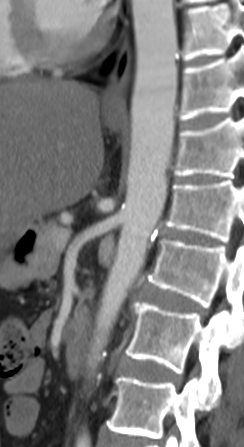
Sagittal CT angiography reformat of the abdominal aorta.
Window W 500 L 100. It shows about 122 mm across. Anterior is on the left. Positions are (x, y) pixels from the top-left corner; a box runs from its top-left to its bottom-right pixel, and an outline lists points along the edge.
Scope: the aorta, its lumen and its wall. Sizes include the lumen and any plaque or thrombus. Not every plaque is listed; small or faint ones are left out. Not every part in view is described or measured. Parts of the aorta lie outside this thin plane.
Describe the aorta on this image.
Aorta from the descending thoracic part to the abdominal part: outline (131, 0) (172, 0) (177, 55) (168, 184) (156, 223) (159, 234) (155, 240) (148, 241) (137, 275) (110, 322) (101, 346) (104, 357) (91, 360) (95, 336) (99, 332) (98, 316) (104, 289) (117, 256) (122, 208) (127, 195) (131, 105) (138, 62)
- finding: single lumen, without aneurysm or stenosis
- size: greatest width here about 21 mm
- wall calcification: (104, 354); (123, 206); (155, 233); (176, 55)